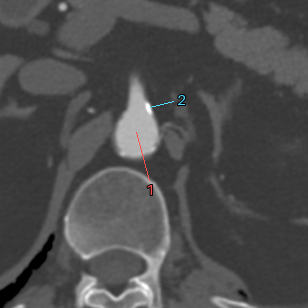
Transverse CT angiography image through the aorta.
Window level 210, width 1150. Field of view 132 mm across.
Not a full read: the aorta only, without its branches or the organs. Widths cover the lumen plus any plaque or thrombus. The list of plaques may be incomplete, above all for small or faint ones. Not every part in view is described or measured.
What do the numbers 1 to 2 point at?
1. Patent lumen of the aorta.
2. Calcified plaque in the aorta.
No aneurysm, dissection or stenosis here. Atherosclerosis, with calcified plaque.